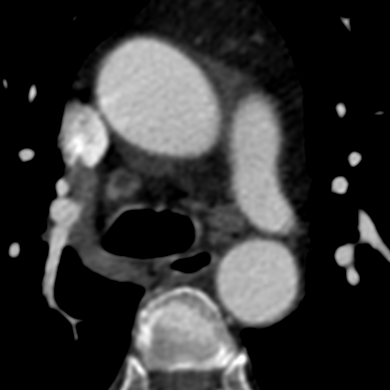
Axial CT angiography image of the chest.
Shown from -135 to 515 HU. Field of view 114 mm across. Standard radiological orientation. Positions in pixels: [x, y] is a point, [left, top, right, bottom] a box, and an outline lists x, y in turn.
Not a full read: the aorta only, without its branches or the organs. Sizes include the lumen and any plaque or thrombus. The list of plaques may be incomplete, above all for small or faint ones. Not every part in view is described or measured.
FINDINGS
Ascending aorta [100, 41, 214, 153]: not aneurysmal, dissected or narrowed, short axis about 29 mm (oblique cut).
Descending thoracic aorta [219, 241, 294, 321]: no aneurysm, dissection or stenosis, about 23 mm across.
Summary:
No aneurysm, dissection or stenosis here.